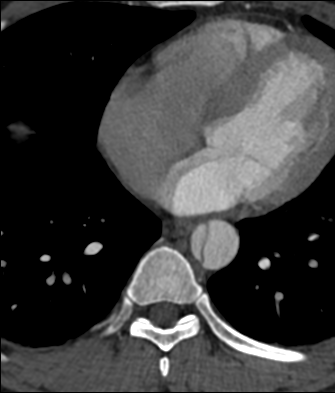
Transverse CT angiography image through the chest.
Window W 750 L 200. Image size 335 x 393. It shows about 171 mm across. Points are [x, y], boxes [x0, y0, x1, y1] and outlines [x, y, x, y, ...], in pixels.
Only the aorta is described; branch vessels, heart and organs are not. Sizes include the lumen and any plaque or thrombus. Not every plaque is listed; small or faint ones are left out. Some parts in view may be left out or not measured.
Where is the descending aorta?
[193, 220, 237, 268].
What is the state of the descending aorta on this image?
Dissected, with a true and a false lumen.
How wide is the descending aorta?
Measuring 25 by 23 mm.
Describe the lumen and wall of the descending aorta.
True lumen: outline [201, 224, 206, 228, 205, 239, 202, 241, 197, 257, 193, 252, 193, 233], along the right wall, about 270 HU. False lumen: outline [212, 220, 224, 221, 233, 229, 237, 237, 235, 253, 225, 264, 217, 268, 207, 267, 208, 224], along the left wall, near 280 HU.